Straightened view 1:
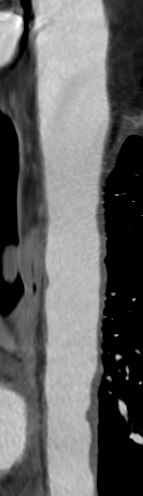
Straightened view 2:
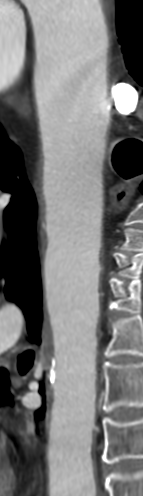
CT angiography: the aorta straightened along its center line, two perpendicular views.
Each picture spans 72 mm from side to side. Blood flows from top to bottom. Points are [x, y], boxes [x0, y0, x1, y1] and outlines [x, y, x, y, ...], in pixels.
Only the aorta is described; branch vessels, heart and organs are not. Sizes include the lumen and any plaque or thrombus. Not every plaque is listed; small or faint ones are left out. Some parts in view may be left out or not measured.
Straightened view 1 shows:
Aorta from the ascending part to the descending thoracic part [33, 0, 108, 495]: slightly wide in the ascending part (borderline), with no dissection or stenosis, greatest width here about 35 mm. Non-calcified wall material: outline [93, 375, 98, 378, 95, 389, 95, 435, 93, 437, 96, 454, 93, 459, 93, 469, 90, 470, 88, 446, 91, 438, 89, 424, 84, 417, 90, 403, 89, 388].
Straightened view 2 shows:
Aorta from the ascending part to the descending thoracic part [23, 0, 111, 495]: borderline calibre in the ascending part; not dissected or narrowed, up to about 36 mm wide on this picture. Non-calcified wall material: [49, 338]; [51, 397]. Wall calcification: [52, 379].
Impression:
Borderline calibre of the ascending aorta. Atherosclerosis, with calcified and non-calcified wall material.